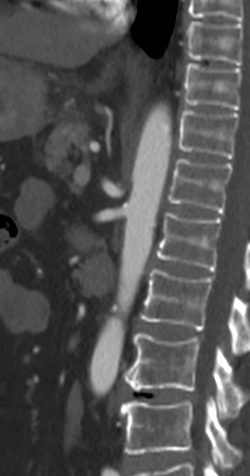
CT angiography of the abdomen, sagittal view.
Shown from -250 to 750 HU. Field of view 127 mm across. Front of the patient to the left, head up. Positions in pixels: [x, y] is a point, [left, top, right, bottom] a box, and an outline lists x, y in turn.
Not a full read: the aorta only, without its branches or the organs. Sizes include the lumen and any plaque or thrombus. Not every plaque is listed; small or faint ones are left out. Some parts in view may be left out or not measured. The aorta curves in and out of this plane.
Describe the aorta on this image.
Abdominal aorta outline [159, 105, 164, 106, 169, 118, 170, 151, 155, 215, 156, 227, 152, 228, 151, 248, 131, 303, 126, 311, 113, 311, 113, 306, 119, 303, 121, 256, 127, 221, 124, 206, 132, 192, 132, 172, 142, 131, 153, 108]: not aneurysmal, dissected or narrowed, greatest width here about 17 mm. Calcified plaque: [125, 205].
Abdominal aorta [91, 317, 123, 392]: not aneurysmal, dissected or narrowed, up to about 14 mm wide on this picture.